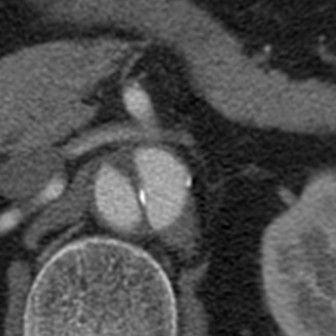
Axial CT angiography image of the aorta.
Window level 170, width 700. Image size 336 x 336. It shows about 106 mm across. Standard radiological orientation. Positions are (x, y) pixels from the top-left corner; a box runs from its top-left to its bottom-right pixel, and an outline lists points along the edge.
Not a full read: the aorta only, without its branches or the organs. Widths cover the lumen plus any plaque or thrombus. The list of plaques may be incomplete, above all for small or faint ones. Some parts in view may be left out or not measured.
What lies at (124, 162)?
Non-calcified plaque or thrombus in the aorta.
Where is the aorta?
Outline (125, 149) (160, 149) (172, 156) (191, 178) (180, 214) (169, 225) (144, 237) (126, 237) (112, 231) (96, 215) (90, 201) (90, 184) (96, 169) (109, 156).
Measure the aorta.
Measuring 32 by 28 mm.
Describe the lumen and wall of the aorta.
True lumen: (163, 185), along the left wall. False lumen: outline (103, 166) (110, 166) (125, 177) (138, 199) (140, 219) (129, 229) (112, 225) (96, 205) (94, 186), on the right side, near 260 HU. Non-calcified plaque or thrombus: (124, 162), on the right anterior side; (142, 228), on the posterior side. Wall calcification: (142, 197).
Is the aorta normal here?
Dissection, with two lumens.